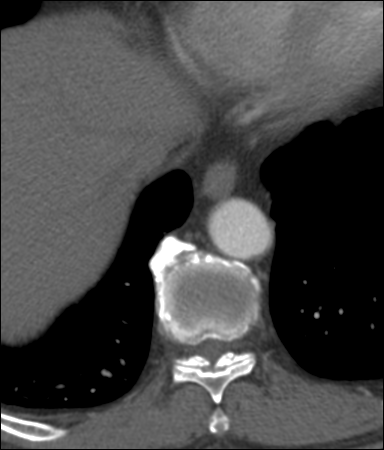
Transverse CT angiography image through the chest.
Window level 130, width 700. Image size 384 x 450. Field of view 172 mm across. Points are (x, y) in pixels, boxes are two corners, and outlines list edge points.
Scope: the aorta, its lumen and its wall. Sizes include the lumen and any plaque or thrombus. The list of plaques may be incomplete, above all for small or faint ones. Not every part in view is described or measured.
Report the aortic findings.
Descending aorta (209, 198)-(272, 261): single lumen, without aneurysm or stenosis, about 24 mm wide, cut at a slant. Non-calcified plaque or thrombus: (253, 258), on the left posterior side.